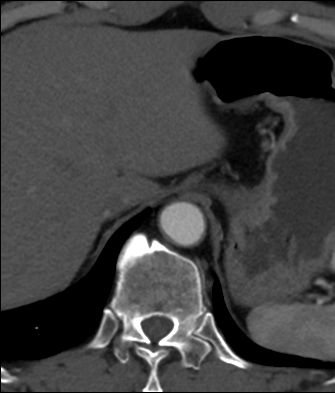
CT angiogram of the aorta, axial slice.
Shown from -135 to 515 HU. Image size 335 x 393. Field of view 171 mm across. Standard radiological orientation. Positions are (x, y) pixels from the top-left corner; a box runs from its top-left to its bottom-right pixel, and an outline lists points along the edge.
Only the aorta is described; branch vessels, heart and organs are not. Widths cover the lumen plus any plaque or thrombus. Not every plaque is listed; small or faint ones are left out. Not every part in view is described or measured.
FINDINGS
Aorta (159, 202)-(203, 245): no aneurysm, dissection or stenosis, measuring 24 by 22 mm. Contrast-filled lumen: about 270 HU. Non-calcified plaque or thrombus: (165, 237), on the right posterior side, about 60 HU.
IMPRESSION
No aneurysm, dissection or stenosis here. Atherosclerosis, with non-calcified plaque or thrombus.